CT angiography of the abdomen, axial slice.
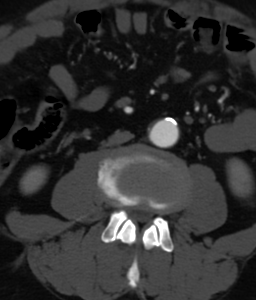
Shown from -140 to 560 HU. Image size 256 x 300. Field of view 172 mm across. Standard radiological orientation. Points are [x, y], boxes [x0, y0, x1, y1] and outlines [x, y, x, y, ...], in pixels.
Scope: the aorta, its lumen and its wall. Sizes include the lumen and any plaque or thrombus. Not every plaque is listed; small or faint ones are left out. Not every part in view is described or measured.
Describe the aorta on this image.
Abdominal aorta [147, 117, 177, 146]: not aneurysmal, dissected or narrowed, about 21 mm across. Lumen: outline [161, 120, 164, 120, 165, 123, 170, 122, 177, 128, 177, 137, 175, 141, 167, 146, 157, 145, 150, 138, 152, 128]. Non-calcified plaque or thrombus: [156, 120], on the right anterior side. Wall calcification: [170, 119], on the left anterior side.